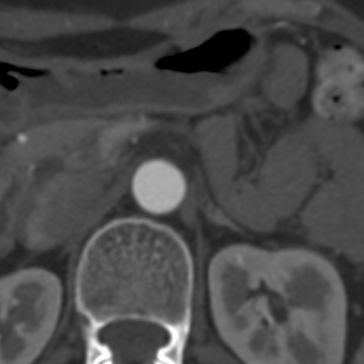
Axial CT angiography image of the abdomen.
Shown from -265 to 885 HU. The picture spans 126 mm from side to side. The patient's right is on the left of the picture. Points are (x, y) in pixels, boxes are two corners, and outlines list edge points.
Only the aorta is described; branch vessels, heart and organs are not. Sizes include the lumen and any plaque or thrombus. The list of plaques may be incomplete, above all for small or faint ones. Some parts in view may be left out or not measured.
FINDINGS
Abdominal aorta (133, 161)-(184, 212): normal, 19 x 18 mm.
IMPRESSION
Normal aorta here.